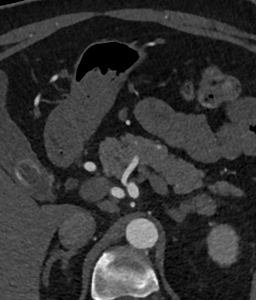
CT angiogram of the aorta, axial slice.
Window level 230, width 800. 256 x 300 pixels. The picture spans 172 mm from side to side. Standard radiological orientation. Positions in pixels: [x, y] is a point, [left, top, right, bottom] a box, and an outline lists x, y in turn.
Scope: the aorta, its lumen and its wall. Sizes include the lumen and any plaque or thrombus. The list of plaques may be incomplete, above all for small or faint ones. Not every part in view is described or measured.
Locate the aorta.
[126, 218, 157, 248].
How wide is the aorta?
Diameter about 22 mm.
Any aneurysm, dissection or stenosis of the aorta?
No aneurysm, dissection or stenosis.
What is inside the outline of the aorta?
Lumen: near 340 HU.